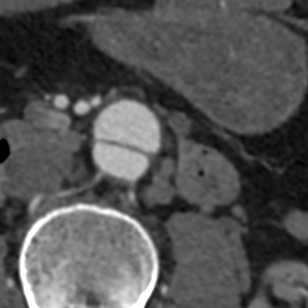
CT angiography of the abdomen, axial slice.
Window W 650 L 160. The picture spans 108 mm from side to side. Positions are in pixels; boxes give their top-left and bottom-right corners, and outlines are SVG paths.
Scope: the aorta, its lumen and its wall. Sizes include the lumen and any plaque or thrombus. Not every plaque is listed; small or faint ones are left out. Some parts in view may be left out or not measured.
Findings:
Abdominal aorta outline M118 102H135L143 106L158 125V147L149 154L147 165L137 177H119L105 172L95 160L96 122L104 110Z: dissected, with a true and a false lumen, 27 x 22 mm. True lumen: (x=120, y=162), along the posterior wall, about 290 HU. False lumen: outline M118 102H135L155 118L158 147L154 151H145L114 139L96 138L95 125L100 114Z, on the anterior side, near 290 HU.
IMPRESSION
Dissection of the abdominal aorta.